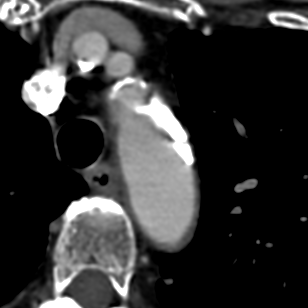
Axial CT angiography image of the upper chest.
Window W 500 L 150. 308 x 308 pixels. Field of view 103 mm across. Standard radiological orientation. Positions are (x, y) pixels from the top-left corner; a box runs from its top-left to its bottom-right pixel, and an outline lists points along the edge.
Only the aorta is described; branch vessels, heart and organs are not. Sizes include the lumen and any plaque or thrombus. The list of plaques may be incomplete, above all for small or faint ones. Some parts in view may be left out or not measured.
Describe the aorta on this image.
Aortic arch outline (126, 78) (144, 80) (148, 88) (170, 106) (191, 147) (193, 162) (186, 172) (195, 189) (195, 210) (191, 224) (176, 243) (152, 239) (139, 224) (129, 202) (117, 152) (119, 124) (115, 120) (115, 89): single lumen, without aneurysm or stenosis, cut lengthwise, about 23 mm wide. Contrast-filled lumen: outline (134, 84) (144, 92) (144, 104) (134, 112) (149, 116) (160, 125) (161, 135) (172, 141) (172, 148) (186, 164) (186, 172) (195, 189) (191, 224) (176, 243) (160, 243) (143, 230) (131, 208) (121, 172) (115, 109) (123, 91). Calcified plaque: (128, 80); (143, 84); (177, 130).